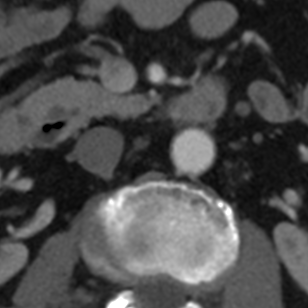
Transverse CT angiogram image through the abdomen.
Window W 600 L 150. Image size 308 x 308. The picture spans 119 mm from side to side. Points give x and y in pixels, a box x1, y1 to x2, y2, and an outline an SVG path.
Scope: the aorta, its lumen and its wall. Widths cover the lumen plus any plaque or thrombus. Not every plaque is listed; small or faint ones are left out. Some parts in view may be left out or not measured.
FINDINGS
Abdominal aorta x1=171 y1=128 x2=214 y2=173: single lumen, without aneurysm or stenosis, about 17 mm across.
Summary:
No aneurysm, dissection or stenosis here.